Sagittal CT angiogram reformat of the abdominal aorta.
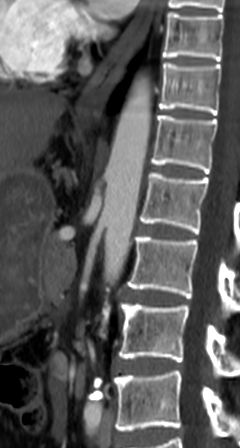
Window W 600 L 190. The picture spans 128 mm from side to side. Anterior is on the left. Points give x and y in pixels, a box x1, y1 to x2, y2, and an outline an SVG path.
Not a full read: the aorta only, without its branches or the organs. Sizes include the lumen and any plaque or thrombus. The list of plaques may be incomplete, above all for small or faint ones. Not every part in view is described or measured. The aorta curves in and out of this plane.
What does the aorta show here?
Aorta from the diaphragm to the abdominal part outline M138 85H145L148 95V133L128 245L116 276H107V228L104 225V211L109 184L110 160L122 114L128 107Z: no aneurysm, dissection or stenosis, greatest width here about 17 mm.